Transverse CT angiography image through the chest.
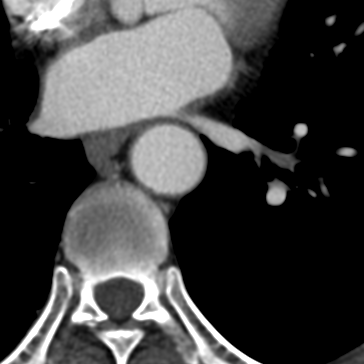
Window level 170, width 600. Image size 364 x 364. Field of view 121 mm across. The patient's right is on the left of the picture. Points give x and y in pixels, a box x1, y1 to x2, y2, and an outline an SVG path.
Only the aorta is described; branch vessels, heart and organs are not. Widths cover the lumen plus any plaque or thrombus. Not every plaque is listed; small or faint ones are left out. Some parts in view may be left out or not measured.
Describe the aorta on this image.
Descending thoracic aorta x1=131 y1=122 x2=204 y2=196: not aneurysmal, dissected or narrowed, 25 x 25 mm. Patent lumen: about 300 HU.